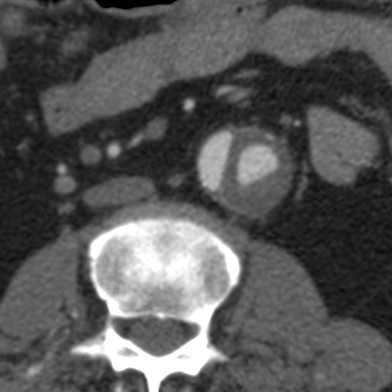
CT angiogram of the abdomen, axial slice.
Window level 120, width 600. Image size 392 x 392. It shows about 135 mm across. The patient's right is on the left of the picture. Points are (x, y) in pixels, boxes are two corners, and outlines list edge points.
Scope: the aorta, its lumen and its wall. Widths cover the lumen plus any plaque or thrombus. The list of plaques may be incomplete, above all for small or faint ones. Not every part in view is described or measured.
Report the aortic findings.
Abdominal aorta outline (240, 130) (256, 130) (269, 135) (282, 148) (288, 162) (288, 177) (282, 190) (269, 203) (256, 209) (233, 207) (207, 187) (201, 177) (199, 159) (203, 147) (219, 133): dissection, measuring 31 by 27 mm. True lumen: outline (224, 132) (231, 136) (227, 156) (219, 183) (211, 189) (203, 183) (199, 159) (203, 147) (215, 135), along the right wall, about 240 HU. False lumen: outline (254, 145) (268, 147) (276, 157) (276, 167) (242, 183) (238, 179) (238, 163) (242, 153), on the left anterior side, near 230 HU. Non-calcified wall material: (255, 193).